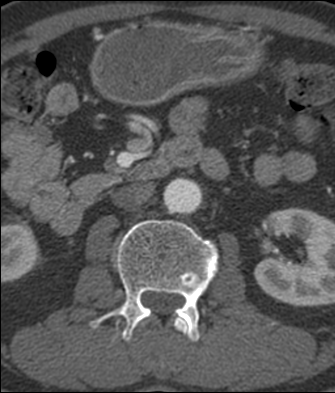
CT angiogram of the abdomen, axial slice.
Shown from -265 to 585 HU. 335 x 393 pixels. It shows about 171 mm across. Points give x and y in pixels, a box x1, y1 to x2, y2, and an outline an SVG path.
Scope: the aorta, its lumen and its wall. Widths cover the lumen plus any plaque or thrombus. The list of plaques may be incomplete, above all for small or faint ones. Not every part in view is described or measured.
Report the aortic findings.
Abdominal aorta x1=165 y1=179 x2=199 y2=211: no aneurysm, dissection or stenosis, diameter about 18 mm.